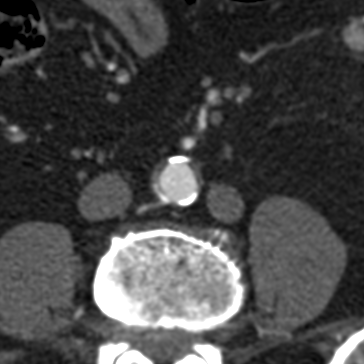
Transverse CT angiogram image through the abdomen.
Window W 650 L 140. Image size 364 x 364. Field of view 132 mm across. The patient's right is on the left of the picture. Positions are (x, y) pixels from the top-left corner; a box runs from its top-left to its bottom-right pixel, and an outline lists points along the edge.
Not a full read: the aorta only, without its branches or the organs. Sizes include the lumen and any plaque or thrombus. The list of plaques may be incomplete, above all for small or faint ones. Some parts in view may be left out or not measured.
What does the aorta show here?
Abdominal aorta outline (167, 156) (187, 156) (201, 172) (201, 190) (189, 205) (166, 205) (153, 193) (153, 168): not aneurysmal, dissected or narrowed, 19 x 18 mm. Lumen: outline (182, 162) (193, 172) (197, 190) (170, 202) (157, 193) (157, 181) (168, 164), about 300 HU. Non-calcified wall material: (158, 169), on the right anterior side; (196, 169), on the left anterior side. Calcified plaque: (178, 159), on the anterior side; (187, 201), on the left posterior side.